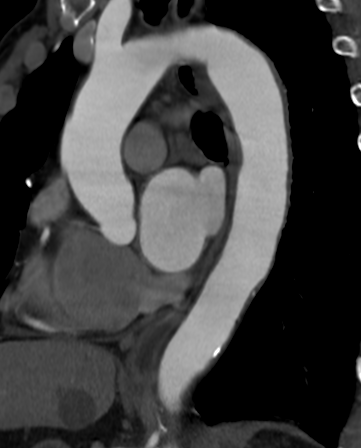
Oblique sagittal (candy-cane) CT angiogram reformat of the thoracic aorta.
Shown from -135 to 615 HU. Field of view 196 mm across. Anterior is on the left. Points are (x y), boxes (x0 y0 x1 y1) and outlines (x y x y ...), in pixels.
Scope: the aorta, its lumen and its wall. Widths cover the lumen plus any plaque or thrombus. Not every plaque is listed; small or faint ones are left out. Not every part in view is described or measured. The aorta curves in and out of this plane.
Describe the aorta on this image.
Aorta from the ascending part to the descending thoracic part outline (207 26 233 32 269 66 283 111 285 208 267 271 222 349 190 379 179 406 171 409 160 398 161 360 218 264 233 223 243 152 230 111 207 64 182 56 154 83 121 138 120 162 134 199 78 199 60 152 95 50): wider than usual in the descending part, up to about 34 mm wide on this picture.